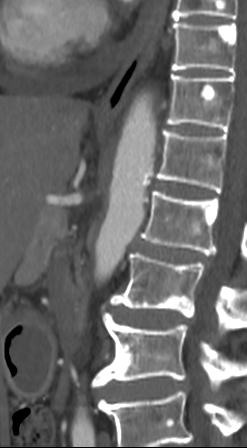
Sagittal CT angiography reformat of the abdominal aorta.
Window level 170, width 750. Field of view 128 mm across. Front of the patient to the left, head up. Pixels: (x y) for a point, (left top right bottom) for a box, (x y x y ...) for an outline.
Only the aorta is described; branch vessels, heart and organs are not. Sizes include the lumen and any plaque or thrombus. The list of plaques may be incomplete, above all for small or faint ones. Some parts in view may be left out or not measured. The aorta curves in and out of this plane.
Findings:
Aorta from the diaphragm to the abdominal part outline (141 84 154 84 153 92 160 93 159 138 154 139 150 154 154 172 148 192 149 213 142 215 110 271 100 273 97 243 107 218 102 213 103 198 112 161 119 152 119 129): not aneurysmal, dissected or narrowed, up to about 22 mm wide on this picture. Contrast-filled lumen: outline (141 100 146 103 154 130 150 165 144 175 146 183 142 186 142 216 118 261 110 271 100 273 97 255 101 253 97 251 97 245 111 203 112 181 117 176 114 174 115 161 124 129). Non-calcified wall material: outline (107 190 110 191 110 203 107 212 103 213 103 198 106 196); (146 208); outline (142 84 153 84 153 92 160 94 157 98 159 100 157 103 159 105 157 138 154 137 154 123 150 119 150 110 142 97 136 103 131 116 127 116 130 101 136 99 134 94 139 92).
Conclusion:
No aneurysm, dissection or stenosis here. Atherosclerosis, with non-calcified plaque or thrombus.